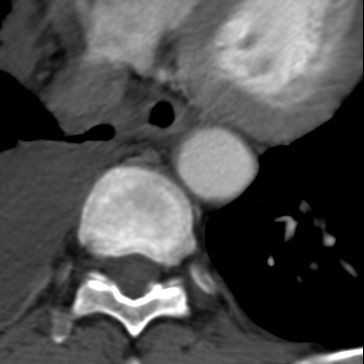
CT angiogram of the chest, axial slice.
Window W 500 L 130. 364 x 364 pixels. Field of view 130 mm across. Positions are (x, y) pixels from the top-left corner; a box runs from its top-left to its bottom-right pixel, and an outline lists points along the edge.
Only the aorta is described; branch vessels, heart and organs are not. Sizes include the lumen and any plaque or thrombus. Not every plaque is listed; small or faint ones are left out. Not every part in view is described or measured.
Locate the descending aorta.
Outline (203, 129) (223, 129) (231, 133) (241, 141) (254, 161) (252, 177) (233, 196) (203, 198) (185, 184) (178, 171) (182, 146).
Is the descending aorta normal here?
Not aneurysmal, dissected or narrowed.
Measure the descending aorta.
Measuring 27 by 25 mm.
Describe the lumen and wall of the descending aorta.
Lumen: about 210 HU.